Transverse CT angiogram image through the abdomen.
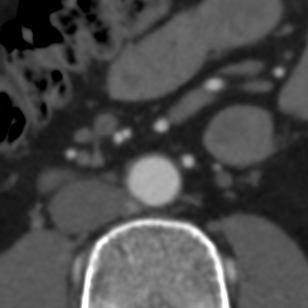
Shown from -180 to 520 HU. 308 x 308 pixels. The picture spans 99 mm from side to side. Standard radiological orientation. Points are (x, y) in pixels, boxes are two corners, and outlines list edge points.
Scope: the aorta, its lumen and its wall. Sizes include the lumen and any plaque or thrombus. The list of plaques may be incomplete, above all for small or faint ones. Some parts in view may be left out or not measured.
Aorta:
Abdominal aorta (130, 158)-(178, 203): not aneurysmal, dissected or narrowed, diameter about 15 mm.
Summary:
No aneurysm, dissection or stenosis here.